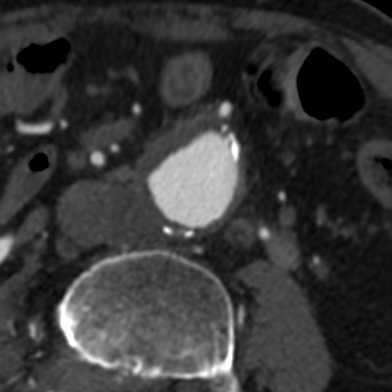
Transverse CT angiogram image through the abdomen.
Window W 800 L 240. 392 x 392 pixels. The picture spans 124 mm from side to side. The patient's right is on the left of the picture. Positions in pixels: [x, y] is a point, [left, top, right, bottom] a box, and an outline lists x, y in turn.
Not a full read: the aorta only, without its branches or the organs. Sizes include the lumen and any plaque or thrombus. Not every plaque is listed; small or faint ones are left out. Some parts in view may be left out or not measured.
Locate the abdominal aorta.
[137, 127, 251, 241].
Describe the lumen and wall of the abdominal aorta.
Contrast-filled lumen: outline [203, 133, 231, 138, 229, 146, 238, 151, 236, 183, 227, 209, 221, 215, 203, 226, 189, 226, 171, 219, 152, 198, 150, 178, 172, 152], near 440 HU. Non-calcified plaque or thrombus: outline [182, 127, 199, 127, 202, 133, 172, 151, 151, 172, 149, 192, 161, 210, 171, 220, 190, 227, 189, 232, 175, 232, 161, 226, 145, 210, 137, 189, 137, 172, 145, 151, 161, 135], on the right side; outline [238, 180, 244, 182, 244, 189, 236, 210, 220, 226, 207, 230, 206, 225, 228, 209], on the left posterior side.
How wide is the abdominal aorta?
36 x 34 mm.
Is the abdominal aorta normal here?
Aneurysmal dilatation.